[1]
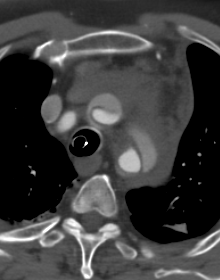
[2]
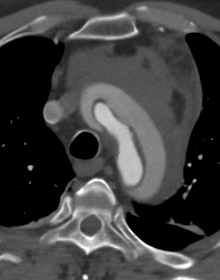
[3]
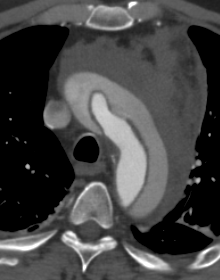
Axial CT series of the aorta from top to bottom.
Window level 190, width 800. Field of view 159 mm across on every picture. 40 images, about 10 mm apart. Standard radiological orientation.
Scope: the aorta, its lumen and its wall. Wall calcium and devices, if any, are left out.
Images 1-3 pass through the aortic arch.
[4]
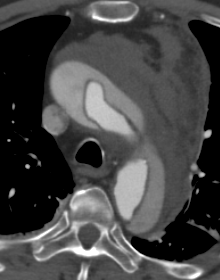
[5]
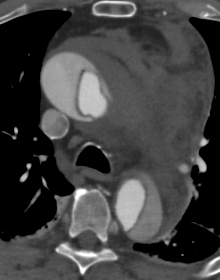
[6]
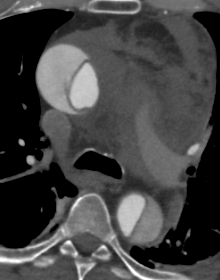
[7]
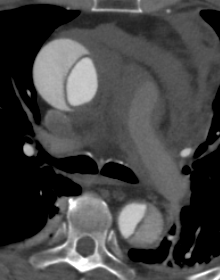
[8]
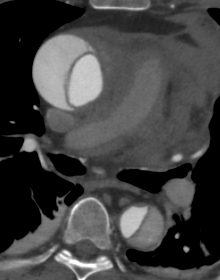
Images 4-8 pass through the ascending aorta, aortic arch and descending aorta.
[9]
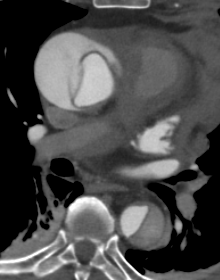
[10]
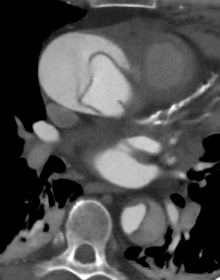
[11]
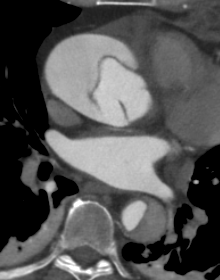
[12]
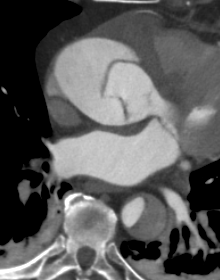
Images 9-12 pass through the ascending aorta and descending aorta.
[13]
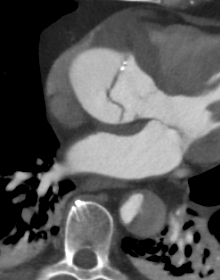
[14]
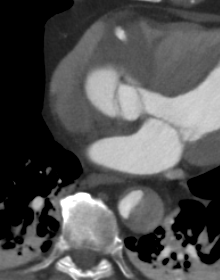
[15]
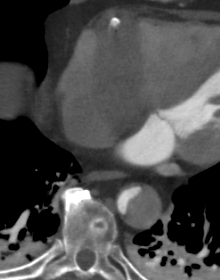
Images 13 to 15: ascending aorta and descending aorta.
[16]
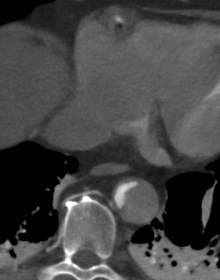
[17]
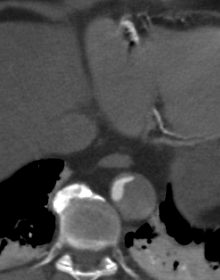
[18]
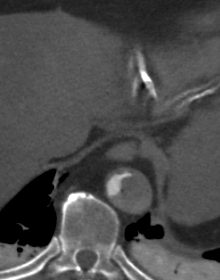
Images 16-18 pass through the descending aorta.
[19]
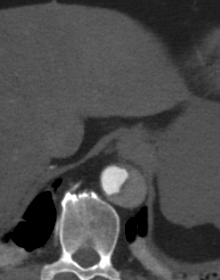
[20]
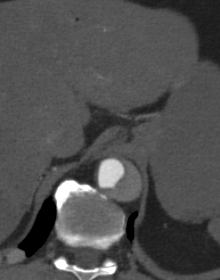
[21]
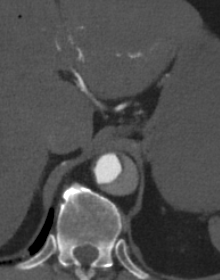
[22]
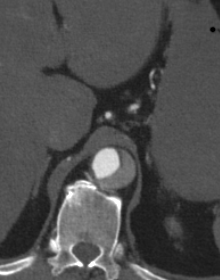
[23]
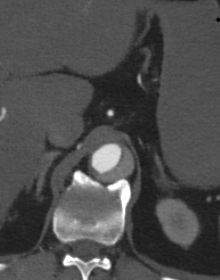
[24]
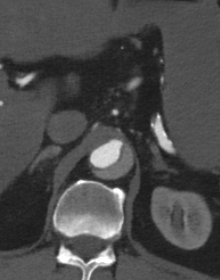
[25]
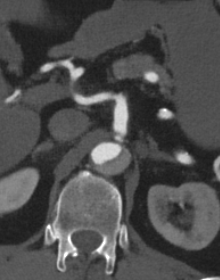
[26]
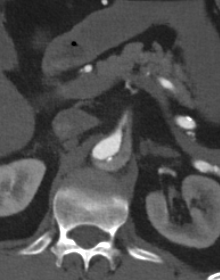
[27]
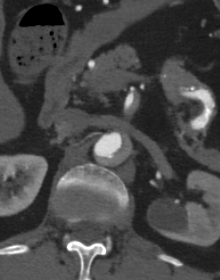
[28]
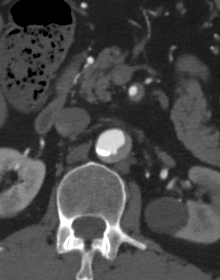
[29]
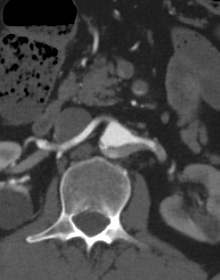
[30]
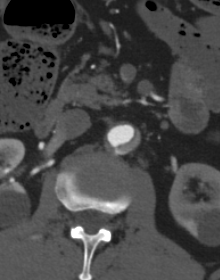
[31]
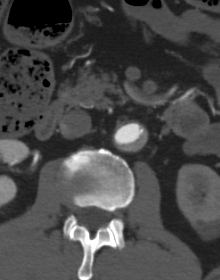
Images 29-31 pass through the abdominal aorta.
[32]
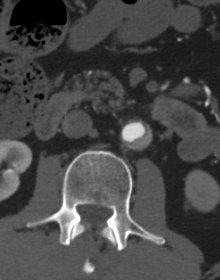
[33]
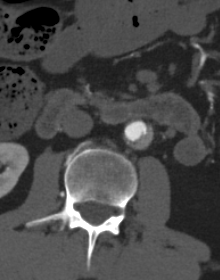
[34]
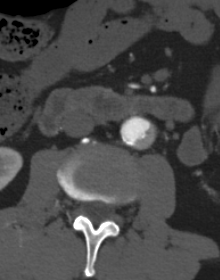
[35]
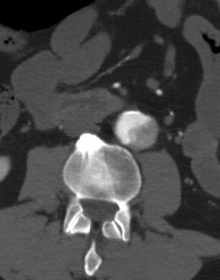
Images 32-35 pass through the abdominal aorta.
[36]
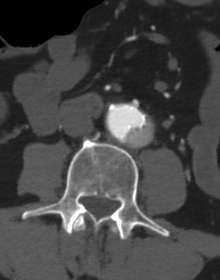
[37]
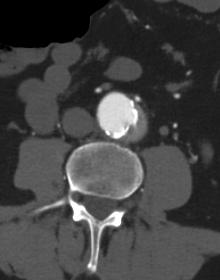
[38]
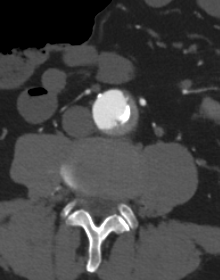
Images 36-38 pass through the abdominal aorta.
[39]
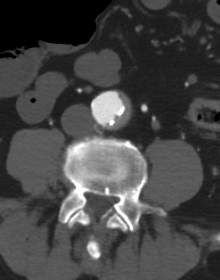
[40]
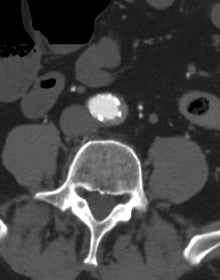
Images 39 to 40: aortic bifurcation.
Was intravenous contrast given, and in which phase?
This is an arterial-phase CT angiogram.
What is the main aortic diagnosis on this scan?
Diagnosis for the scan as a whole: untreated aortic dissection.